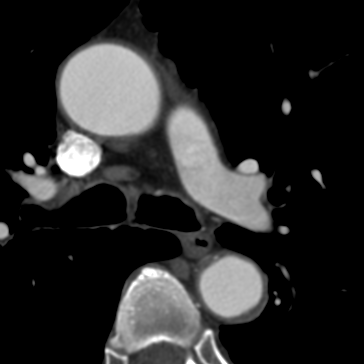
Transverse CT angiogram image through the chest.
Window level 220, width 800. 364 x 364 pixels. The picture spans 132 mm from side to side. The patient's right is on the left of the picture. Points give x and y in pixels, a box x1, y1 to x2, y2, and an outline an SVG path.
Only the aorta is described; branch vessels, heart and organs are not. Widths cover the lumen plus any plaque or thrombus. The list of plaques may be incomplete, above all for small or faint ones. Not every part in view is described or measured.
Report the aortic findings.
[{"segment": "ascending aorta", "location": "x1=59 y1=42 x2=163 y2=137", "finding": "slightly wide (borderline), with no dissection or stenosis", "size": "diameter about 37 mm", "non-calcified plaque or thrombus": "outline M143 53L156 63L163 78L161 84L142 58Z, on the left anterior side"},
{"segment": "descending thoracic aorta", "location": "x1=197 y1=253 x2=261 y2=317", "finding": "not aneurysmal, dissected or narrowed", "size": "diameter about 24 mm", "patent lumen": "near 390 HU"}]